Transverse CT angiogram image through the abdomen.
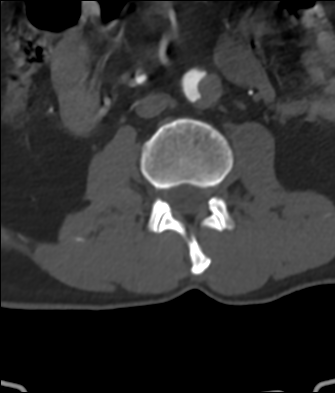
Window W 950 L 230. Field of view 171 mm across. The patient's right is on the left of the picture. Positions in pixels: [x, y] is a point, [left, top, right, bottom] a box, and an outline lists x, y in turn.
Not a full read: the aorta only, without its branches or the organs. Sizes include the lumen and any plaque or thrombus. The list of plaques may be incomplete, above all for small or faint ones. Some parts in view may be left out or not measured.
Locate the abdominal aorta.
[182, 69, 220, 106].
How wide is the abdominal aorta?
22 x 18 mm.
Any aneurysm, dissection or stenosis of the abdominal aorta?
Dissection, with two lumens.
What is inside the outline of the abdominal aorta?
True lumen: outline [192, 69, 204, 72, 205, 75, 198, 81, 197, 92, 190, 100, 183, 90, 182, 80, 183, 76], on the right anterior side. False lumen: outline [207, 72, 212, 73, 219, 80, 220, 96, 213, 105, 196, 106, 191, 101, 198, 92, 199, 81], along the left posterior wall, near 60 HU.